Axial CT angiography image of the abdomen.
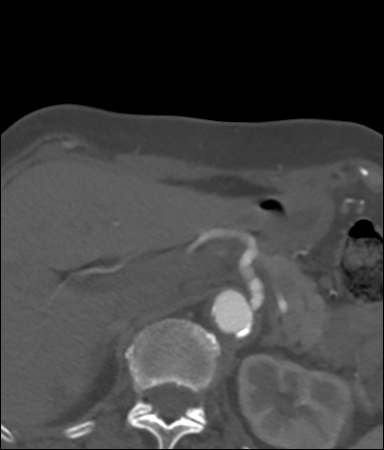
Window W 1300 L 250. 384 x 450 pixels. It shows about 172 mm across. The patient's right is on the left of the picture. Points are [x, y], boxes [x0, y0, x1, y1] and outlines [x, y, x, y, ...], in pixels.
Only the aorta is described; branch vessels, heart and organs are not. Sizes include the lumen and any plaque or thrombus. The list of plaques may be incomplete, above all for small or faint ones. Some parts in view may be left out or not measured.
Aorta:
Abdominal aorta [204, 291, 252, 339]: single lumen, without aneurysm or stenosis, about 18 mm wide, cut at a slant. Lumen: outline [225, 291, 240, 294, 251, 308, 251, 320, 236, 332, 222, 329, 216, 321, 216, 299], about 510 HU. Non-calcified wall material: outline [214, 293, 218, 293, 218, 296, 209, 306, 209, 311, 204, 313, 204, 305], on the right anterior side. Wall calcification: [243, 332], along the left posterior wall.
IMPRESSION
No aneurysm, dissection or stenosis here. Atherosclerosis, with calcified plaque and non-calcified plaque or thrombus.